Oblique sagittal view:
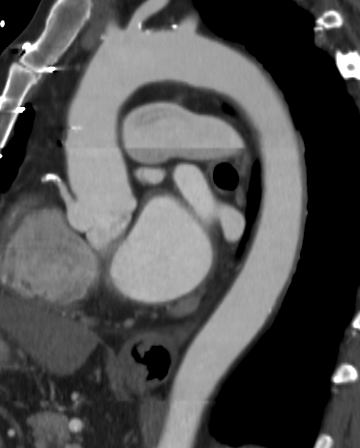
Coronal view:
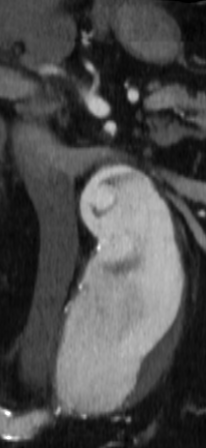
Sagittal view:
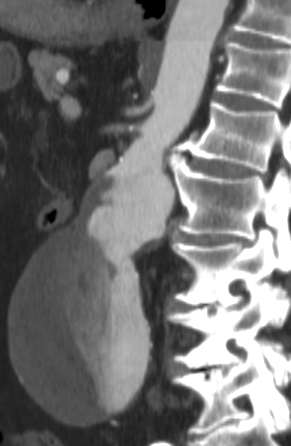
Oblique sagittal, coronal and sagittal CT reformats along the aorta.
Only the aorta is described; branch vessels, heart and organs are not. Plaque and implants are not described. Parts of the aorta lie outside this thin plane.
Contrast-enhanced, arterial phase. Attenuation in the aorta is near 350 HU.